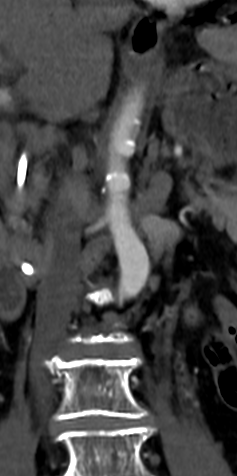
CT angiography of the abdomen, coronal view.
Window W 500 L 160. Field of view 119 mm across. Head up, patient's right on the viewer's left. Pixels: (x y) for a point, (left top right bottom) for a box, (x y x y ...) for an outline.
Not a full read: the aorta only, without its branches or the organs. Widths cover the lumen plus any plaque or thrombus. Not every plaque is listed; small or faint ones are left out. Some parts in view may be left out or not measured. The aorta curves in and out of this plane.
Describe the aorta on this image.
Aorta from the diaphragm to the abdominal part outline (132 96 140 96 137 107 139 124 131 134 133 152 120 162 129 177 129 187 124 192 126 214 129 225 145 249 148 271 137 293 120 297 122 269 111 225 105 220 111 202 105 180 111 164 115 123): no aneurysm, dissection or stenosis, cut off-center by this plane. Wall calcification: (109 177); (130 143).